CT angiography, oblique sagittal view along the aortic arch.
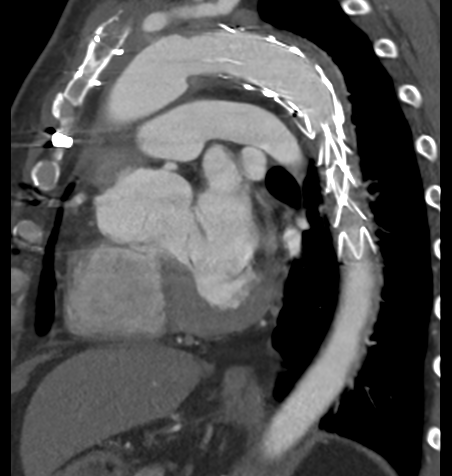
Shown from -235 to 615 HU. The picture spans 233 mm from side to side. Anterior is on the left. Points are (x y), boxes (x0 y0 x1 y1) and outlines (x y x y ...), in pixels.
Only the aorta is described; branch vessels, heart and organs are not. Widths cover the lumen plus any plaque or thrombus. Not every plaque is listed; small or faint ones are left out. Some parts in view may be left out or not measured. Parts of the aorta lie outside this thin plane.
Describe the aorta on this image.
[{"segment": "ascending aorta", "location": "(95 168 196 206)", "finding": "not aneurysmal, dissected or narrowed", "size": "only partly in this plane"},
{"segment": "aorta from the ascending part to the descending thoracic part", "location": "(107 22 382 457)", "finding": "mildly dilated in the descending part", "size": "greatest width here about 32 mm", "lumen": "(155 77); (313 395)", "non-calcified wall material": "outline (200 73 203 75 213 73 225 80 243 78 246 83 195 84 193 77 187 83 186 80 190 75 199 75); outline (274 32 305 41 318 49 317 52 339 73 345 88 343 97 350 111 345 113 344 106 332 98 333 89 339 94 341 91 323 78 323 70 318 63 312 64 301 51 305 48 279 42); outline (347 153 358 160 365 215 359 212 358 203 347 202 348 183 354 187 359 185 346 163)"}]